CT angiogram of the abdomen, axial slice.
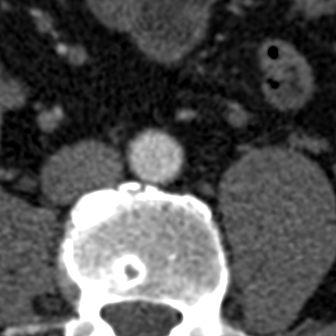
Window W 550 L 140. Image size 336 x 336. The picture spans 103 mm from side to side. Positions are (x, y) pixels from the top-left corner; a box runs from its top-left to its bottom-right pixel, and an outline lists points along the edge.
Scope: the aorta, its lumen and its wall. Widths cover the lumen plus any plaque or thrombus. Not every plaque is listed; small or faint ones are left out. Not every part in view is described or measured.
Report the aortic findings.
Abdominal aorta outline (146, 132) (165, 134) (180, 147) (178, 170) (165, 181) (147, 181) (131, 167) (131, 145): not aneurysmal, dissected or narrowed, about 16 mm across. Contrast-filled lumen: near 230 HU.